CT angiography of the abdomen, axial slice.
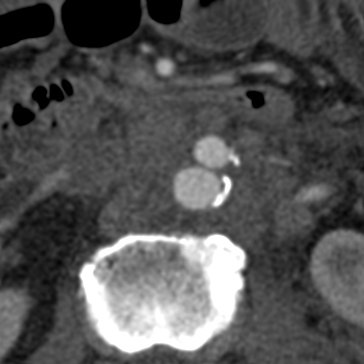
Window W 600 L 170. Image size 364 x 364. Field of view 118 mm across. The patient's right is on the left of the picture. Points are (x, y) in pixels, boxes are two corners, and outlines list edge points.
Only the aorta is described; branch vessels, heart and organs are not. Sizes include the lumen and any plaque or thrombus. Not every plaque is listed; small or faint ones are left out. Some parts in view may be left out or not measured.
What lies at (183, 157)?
Non-calcified plaque or thrombus in the abdominal aorta.
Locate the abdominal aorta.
(168, 138)-(237, 209).
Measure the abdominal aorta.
25 x 23 mm.
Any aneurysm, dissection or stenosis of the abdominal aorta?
Dissected, with a true and a false lumen.
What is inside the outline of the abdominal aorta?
True lumen: (211, 151), on the anterior side, about 260 HU. False lumen: (194, 187), on the right posterior side, about 250 HU. Non-calcified plaque or thrombus: (183, 157), along the right anterior wall; (230, 168), on the left side. Calcified plaque: (227, 187), along the left posterior wall; (236, 161), on the left anterior side.